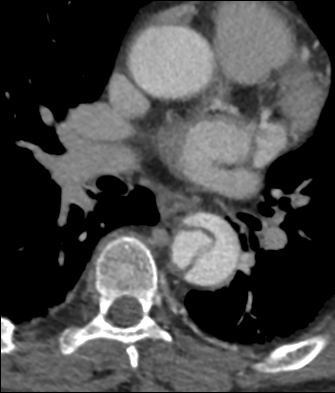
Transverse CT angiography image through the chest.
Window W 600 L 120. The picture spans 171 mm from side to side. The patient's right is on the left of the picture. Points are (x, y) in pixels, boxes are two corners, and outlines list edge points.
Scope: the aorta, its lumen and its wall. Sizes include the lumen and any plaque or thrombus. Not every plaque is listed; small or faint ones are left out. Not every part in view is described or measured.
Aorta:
Ascending aorta outline (164, 28) (183, 28) (194, 33) (210, 53) (210, 71) (206, 80) (196, 89) (190, 89) (181, 95) (148, 91) (136, 80) (132, 69) (132, 58) (136, 45) (150, 30): borderline in width, below aneurysm size; no dissection or stenosis, short axis about 35 mm (oblique cut).
Descending aorta outline (198, 214) (219, 217) (230, 228) (236, 245) (235, 266) (218, 282) (186, 281) (169, 264) (170, 240) (189, 217): dissected, with a true and a false lumen, 36 x 35 mm. True lumen: (186, 246), on the right side, about 260 HU. False lumen: outline (198, 214) (213, 215) (222, 220) (227, 225) (227, 230) (231, 231) (230, 235) (236, 245) (235, 266) (218, 282) (198, 283) (186, 278) (189, 271) (204, 260) (217, 239) (213, 231) (187, 220), along the left wall, about 270 HU. Non-calcified plaque or thrombus: (182, 273), on the right posterior side; (196, 228), on the anterior side.
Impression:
Borderline calibre of the ascending aorta. Dissection of the descending aorta. The ascending aorta is spared here and on the rest of the scan: Stanford type B.